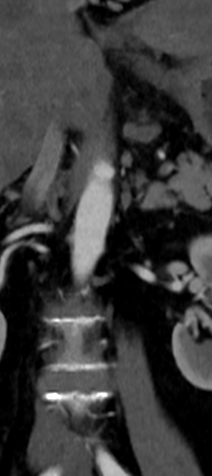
CT angiogram of the abdomen, coronal view.
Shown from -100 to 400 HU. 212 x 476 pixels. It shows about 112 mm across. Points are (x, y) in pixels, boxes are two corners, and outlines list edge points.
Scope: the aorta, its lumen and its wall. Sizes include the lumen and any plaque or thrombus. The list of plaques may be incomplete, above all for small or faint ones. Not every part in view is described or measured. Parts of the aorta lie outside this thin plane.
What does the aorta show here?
Abdominal aorta outline (98, 163) (106, 163) (111, 170) (110, 176) (105, 179) (106, 188) (110, 194) (109, 215) (103, 230) (102, 247) (90, 266) (90, 272) (74, 273) (76, 269) (74, 236) (77, 229) (77, 214) (80, 201) (89, 184) (97, 176) (94, 173) (94, 168): not aneurysmal, dissected or narrowed, greatest width here about 16 mm.